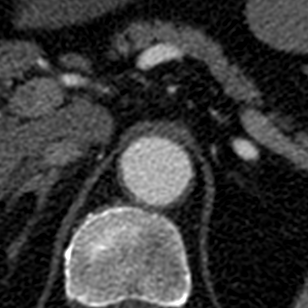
CT angiogram of the aorta, axial slice.
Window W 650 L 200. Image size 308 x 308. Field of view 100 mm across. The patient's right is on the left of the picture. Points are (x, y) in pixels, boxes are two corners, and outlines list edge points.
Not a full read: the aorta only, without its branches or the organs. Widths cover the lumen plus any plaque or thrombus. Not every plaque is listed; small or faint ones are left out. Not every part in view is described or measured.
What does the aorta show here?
Aorta: outline (145, 137) (172, 139) (189, 156) (189, 189) (172, 206) (138, 206) (122, 189) (122, 155) (134, 141)
- finding: not aneurysmal, dissected or narrowed
- size: about 24 mm across